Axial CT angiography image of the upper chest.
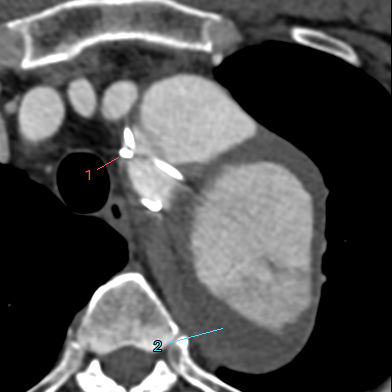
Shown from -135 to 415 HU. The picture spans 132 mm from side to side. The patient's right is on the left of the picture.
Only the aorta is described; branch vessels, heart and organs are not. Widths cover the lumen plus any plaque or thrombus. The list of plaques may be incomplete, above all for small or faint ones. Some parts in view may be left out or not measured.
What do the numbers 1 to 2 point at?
1. Wall calcification in the aortic arch.
2. Non-calcified plaque or thrombus in the aortic arch.
Aneurysm with dissection of the aortic arch. Calcified plaque.